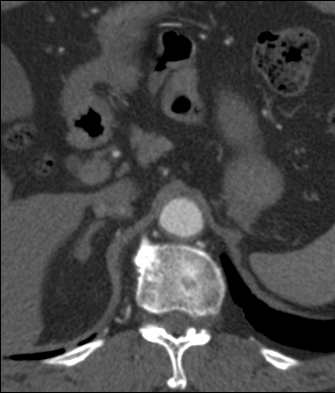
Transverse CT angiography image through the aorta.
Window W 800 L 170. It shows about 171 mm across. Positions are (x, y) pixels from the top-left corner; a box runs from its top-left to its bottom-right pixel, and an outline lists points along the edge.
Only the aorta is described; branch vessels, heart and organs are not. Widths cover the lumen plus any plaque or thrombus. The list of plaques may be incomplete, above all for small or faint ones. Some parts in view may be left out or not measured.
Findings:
Aorta (160, 199)-(202, 237): not aneurysmal, dissected or narrowed, 22 x 20 mm. Patent lumen: about 310 HU.
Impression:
No aneurysm, dissection or stenosis here.